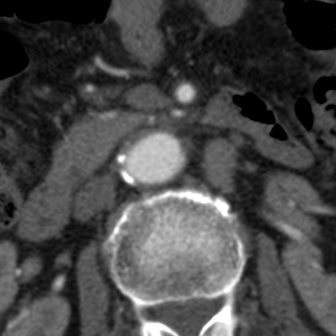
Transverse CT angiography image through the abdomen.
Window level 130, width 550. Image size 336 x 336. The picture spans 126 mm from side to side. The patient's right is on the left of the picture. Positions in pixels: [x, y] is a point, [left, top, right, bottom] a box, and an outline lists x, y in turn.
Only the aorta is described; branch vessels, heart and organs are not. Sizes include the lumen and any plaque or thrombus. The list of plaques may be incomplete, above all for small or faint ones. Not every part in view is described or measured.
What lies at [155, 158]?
Patent lumen of the abdominal aorta.
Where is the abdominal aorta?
[117, 130, 180, 186].
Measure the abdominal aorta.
Diameter about 23 mm.
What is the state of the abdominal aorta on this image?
No aneurysm, dissection or stenosis.
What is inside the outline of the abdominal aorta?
Patent lumen: outline [157, 133, 165, 133, 178, 144, 180, 164, 162, 181, 141, 181, 128, 166, 127, 156, 140, 141]. Non-calcified plaque or thrombus: [135, 139], along the right anterior wall, near 80 HU. Wall calcification: [129, 179], on the right posterior side.